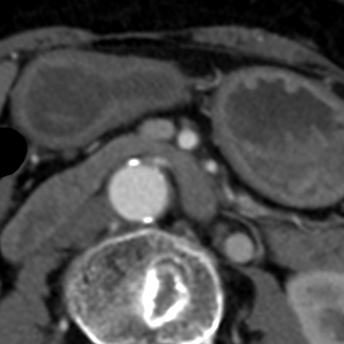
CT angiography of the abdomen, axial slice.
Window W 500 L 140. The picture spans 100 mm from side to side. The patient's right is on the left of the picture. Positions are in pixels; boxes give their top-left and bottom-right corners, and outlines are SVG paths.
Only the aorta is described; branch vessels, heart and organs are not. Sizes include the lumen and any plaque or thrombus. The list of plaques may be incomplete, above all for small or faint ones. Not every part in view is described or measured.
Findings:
Abdominal aorta x1=110 y1=163 x2=164 y2=219: no aneurysm, dissection or stenosis, diameter about 16 mm. Contrast-filled lumen: about 260 HU. Wall calcification: (x=133, y=163), along the anterior wall; (x=148, y=219), along the posterior wall.
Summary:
No aneurysm, dissection or stenosis here. Atherosclerosis, with calcified plaque.